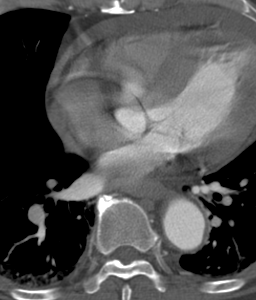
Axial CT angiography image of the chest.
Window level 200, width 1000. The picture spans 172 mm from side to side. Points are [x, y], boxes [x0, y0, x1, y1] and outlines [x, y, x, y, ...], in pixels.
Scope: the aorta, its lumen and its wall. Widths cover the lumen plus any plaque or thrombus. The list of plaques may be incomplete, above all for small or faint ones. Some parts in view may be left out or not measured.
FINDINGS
Descending thoracic aorta [164, 200, 207, 251]: no aneurysm, dissection or stenosis, about 28 mm wide, cut at a slant. Patent lumen: near 410 HU. Non-calcified plaque or thrombus: [205, 234], on the left posterior side, near 80 HU.
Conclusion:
No aneurysm, dissection or stenosis here. Atherosclerosis, with non-calcified plaque or thrombus.